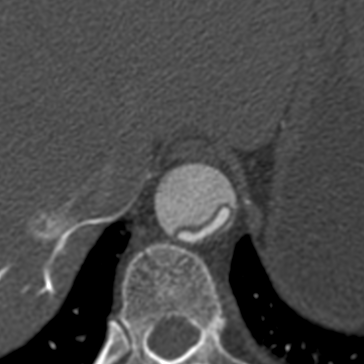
Axial CT angiography image of the aorta.
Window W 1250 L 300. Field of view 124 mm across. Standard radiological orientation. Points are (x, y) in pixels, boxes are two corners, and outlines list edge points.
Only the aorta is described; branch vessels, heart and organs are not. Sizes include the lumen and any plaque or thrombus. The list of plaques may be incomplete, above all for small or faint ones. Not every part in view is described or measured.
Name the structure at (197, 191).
False lumen of the aorta.
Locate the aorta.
(154, 163)-(236, 243).
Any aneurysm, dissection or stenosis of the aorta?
Dissection, with two lumens.
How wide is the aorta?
Measuring 28 by 27 mm.
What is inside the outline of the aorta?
True lumen: outline (222, 206) (230, 207) (230, 218) (200, 243) (186, 243) (176, 238) (180, 230) (198, 230), along the left posterior wall. False lumen: outline (184, 163) (204, 163) (218, 169) (228, 179) (236, 202) (220, 205) (200, 221) (187, 225) (175, 223) (173, 234) (169, 235) (156, 217) (154, 195) (160, 179), near 390 HU.